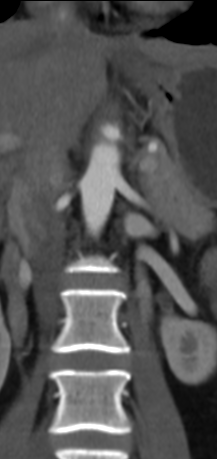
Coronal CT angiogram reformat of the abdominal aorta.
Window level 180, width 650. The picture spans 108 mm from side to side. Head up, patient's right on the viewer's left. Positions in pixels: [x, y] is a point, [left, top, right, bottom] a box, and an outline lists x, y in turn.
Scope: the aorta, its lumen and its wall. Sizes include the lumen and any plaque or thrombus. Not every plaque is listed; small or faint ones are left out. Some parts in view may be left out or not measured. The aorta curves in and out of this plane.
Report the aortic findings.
[{"segment": "abdominal aorta", "location": "outline [106, 126, 116, 128, 118, 131, 118, 136, 111, 141, 111, 144, 117, 154, 116, 168, 122, 184, 113, 190, 112, 201, 100, 227, 97, 230, 91, 230, 85, 215, 80, 182, 89, 168, 95, 147, 106, 140, 103, 132]", "finding": "unremarkable", "size": "up to about 16 mm wide on this picture"}]